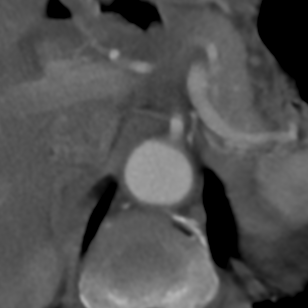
Transverse CT angiography image through the aorta.
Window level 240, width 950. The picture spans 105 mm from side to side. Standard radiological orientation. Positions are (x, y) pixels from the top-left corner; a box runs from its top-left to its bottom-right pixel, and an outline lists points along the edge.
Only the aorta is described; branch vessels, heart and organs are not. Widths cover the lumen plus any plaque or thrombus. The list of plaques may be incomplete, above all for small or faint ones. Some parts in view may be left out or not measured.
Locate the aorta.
(124, 142)-(190, 204).
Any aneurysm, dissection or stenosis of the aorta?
No aneurysm, dissection or stenosis.
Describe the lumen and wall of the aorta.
Contrast-filled lumen: near 320 HU.
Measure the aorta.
24 x 21 mm.